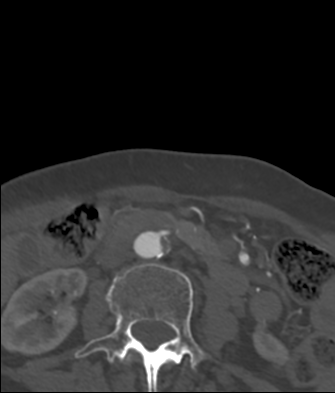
CT angiogram of the abdomen, axial slice.
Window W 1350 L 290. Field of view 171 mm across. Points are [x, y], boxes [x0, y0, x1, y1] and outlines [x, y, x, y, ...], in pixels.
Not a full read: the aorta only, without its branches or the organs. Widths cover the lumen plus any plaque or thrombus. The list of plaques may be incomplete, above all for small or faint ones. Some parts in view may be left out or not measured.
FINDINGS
Abdominal aorta [135, 232, 171, 257]: single lumen, without aneurysm or stenosis, short axis about 13 mm (oblique cut). Wall calcification: [159, 255], on the left posterior side.
IMPRESSION
No aneurysm, dissection or stenosis here. Atherosclerosis, with calcified plaque.